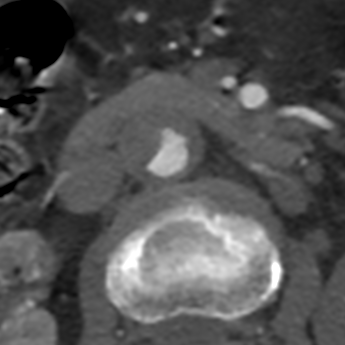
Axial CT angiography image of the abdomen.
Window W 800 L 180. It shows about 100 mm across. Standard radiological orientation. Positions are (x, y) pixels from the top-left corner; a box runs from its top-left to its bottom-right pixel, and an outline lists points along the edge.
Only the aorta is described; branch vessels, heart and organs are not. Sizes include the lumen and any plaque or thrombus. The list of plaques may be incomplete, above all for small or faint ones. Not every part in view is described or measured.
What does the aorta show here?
[{"segment": "abdominal aorta", "location": "(117, 114)-(187, 175)", "finding": "dissected, with a true and a false lumen", "size": "measuring 22 by 18 mm", "true lumen": "outline (166, 130) (186, 141) (187, 166) (175, 175) (159, 175) (149, 168) (163, 147), on the left posterior side", "false lumen": "(139, 141), along the right anterior wall, about 70 HU"}]